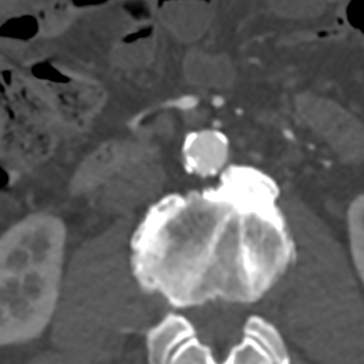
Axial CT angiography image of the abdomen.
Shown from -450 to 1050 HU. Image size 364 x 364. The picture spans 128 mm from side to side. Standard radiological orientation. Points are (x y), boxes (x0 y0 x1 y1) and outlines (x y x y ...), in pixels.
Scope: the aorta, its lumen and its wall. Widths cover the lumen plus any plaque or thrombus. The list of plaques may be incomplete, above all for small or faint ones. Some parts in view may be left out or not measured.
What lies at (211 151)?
Patent lumen of the abdominal aorta.
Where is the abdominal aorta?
Outline (193 131 220 131 228 137 226 158 214 176 200 176 183 165 183 139).
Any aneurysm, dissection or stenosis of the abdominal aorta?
Single lumen, without aneurysm or stenosis.
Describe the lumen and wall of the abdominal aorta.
Patent lumen: (211 151). Wall calcification: (190 138), on the right anterior side; (221 137), on the left anterior side.
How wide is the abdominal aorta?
Measuring 18 by 16 mm.